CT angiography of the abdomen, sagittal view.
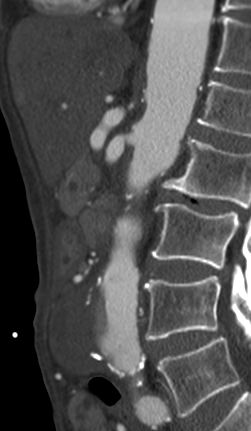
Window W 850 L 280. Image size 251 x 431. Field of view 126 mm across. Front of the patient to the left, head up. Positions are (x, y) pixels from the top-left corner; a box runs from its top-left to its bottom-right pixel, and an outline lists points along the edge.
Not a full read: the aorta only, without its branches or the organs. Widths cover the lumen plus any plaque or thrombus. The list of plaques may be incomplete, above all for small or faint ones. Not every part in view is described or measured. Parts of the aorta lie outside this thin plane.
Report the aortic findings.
[{"segment": "aorta from the descending thoracic part to the abdominal part", "location": "outline (157, 0) (214, 0) (199, 82) (202, 86) (195, 90) (195, 101) (178, 152) (164, 177) (145, 195) (124, 199) (124, 194) (135, 192) (134, 189) (124, 189) (134, 148) (121, 145) (120, 141) (132, 130) (128, 126) (139, 122) (145, 113) (142, 91) (148, 80) (146, 63)", "finding": "not aneurysmal, dissected or narrowed", "size": "up to about 28 mm wide on this picture", "non-calcified wall material": "(151, 184)"},
{"segment": "abdominal aorta", "location": "outline (123, 217) (134, 220) (142, 238) (135, 241) (131, 248) (136, 269) (107, 266) (117, 246) (117, 235) (113, 224) (117, 224) (118, 220)", "finding": "single lumen, without aneurysm or stenosis", "size": "only partly in this plane"},
{"segment": "abdominal aorta", "location": "(49, 267)-(147, 377)", "finding": "aneurysm", "size": "up to about 42 mm wide on this picture", "contrast-filled lumen": "outline (106, 268) (129, 268) (138, 272) (137, 290) (139, 293) (136, 297) (135, 312) (137, 313) (137, 340) (142, 354) (137, 367) (138, 371) (133, 375) (119, 372) (113, 367) (112, 359) (102, 353) (101, 338) (106, 331) (106, 310) (100, 284)", "non-calcified wall material": "outline (90, 276) (95, 277) (104, 298) (105, 331) (100, 338) (101, 352) (89, 351) (88, 358) (100, 362) (107, 357) (112, 362) (106, 364) (106, 369) (69, 369) (61, 361) (51, 358) (57, 348) (50, 345) (51, 319) (65, 294) (75, 292); outline (138, 318) (143, 319) (140, 327) (144, 329) (146, 347) (141, 347) (138, 340)", "calcified plaque": "(96, 356); (99, 280); (141, 365)"}]